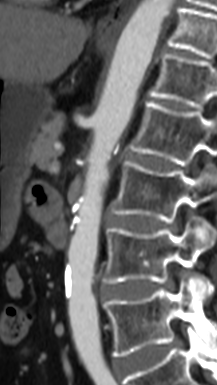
Sagittal CT angiogram reformat of the abdominal aorta.
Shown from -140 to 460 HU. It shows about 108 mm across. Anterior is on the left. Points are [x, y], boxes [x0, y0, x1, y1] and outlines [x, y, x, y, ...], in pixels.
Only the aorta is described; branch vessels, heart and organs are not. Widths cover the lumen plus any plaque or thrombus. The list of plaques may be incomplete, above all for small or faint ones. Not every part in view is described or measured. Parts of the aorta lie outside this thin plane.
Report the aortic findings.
Aorta from the descending thoracic part to the abdominal part outline [144, 0, 173, 0, 160, 24, 129, 119, 115, 144, 116, 153, 106, 164, 93, 264, 96, 275, 90, 285, 100, 345, 84, 363, 74, 340, 66, 295, 66, 267, 75, 233, 71, 222, 74, 204, 86, 189, 94, 142, 91, 117, 119, 38]: no aneurysm, dissection or stenosis, greatest width here about 18 mm. Wall calcification: [68, 285]; [75, 207]; [76, 219].